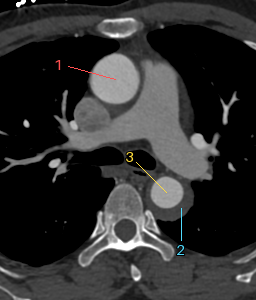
Transverse CT angiography image through the chest.
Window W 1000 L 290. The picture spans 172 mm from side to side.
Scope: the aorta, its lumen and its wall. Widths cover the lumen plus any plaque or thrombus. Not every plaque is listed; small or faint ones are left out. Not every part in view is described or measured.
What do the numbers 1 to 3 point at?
1. Contrast-filled lumen of the ascending aorta.
2. Wall thickening in the descending aorta.
3. Contrast-filled lumen of the descending aorta.
Non-enhancing wall thickening of the descending aorta.